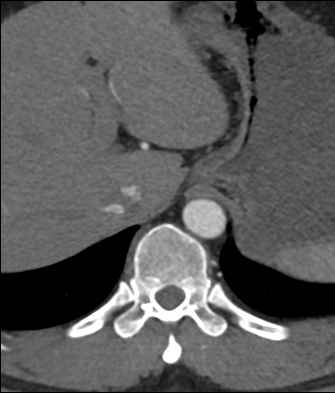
Transverse CT angiography image through the aorta.
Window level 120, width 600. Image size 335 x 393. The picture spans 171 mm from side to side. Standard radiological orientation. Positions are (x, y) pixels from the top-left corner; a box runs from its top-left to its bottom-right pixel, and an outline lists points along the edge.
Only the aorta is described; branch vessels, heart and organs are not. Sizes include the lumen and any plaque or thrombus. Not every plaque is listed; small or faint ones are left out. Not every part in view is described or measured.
Aorta:
Aorta (183, 200)-(223, 236): not aneurysmal, dissected or narrowed, measuring 22 by 18 mm.
IMPRESSION
No aneurysm, dissection or stenosis here.